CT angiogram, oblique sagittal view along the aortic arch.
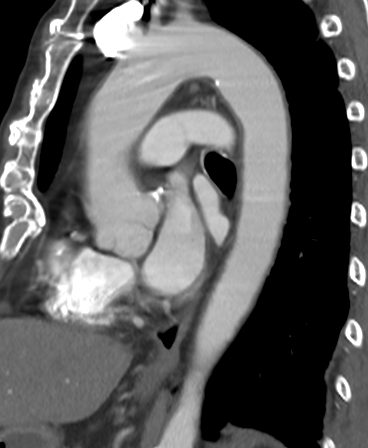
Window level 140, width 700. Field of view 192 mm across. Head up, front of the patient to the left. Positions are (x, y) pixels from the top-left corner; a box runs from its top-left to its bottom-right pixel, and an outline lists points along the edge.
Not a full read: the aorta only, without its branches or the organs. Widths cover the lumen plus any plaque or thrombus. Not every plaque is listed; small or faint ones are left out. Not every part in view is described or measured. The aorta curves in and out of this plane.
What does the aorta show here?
Aorta from the ascending part to the diaphragm outline (184, 12) (195, 22) (226, 29) (274, 70) (290, 117) (290, 191) (270, 266) (232, 341) (199, 388) (205, 390) (193, 447) (153, 447) (178, 407) (192, 337) (236, 241) (243, 203) (240, 128) (209, 78) (191, 76) (174, 87) (143, 128) (125, 170) (87, 175) (86, 122) (117, 56) (150, 24): single lumen, without dissection or stenosis; this cut does not show the true width, up to about 32 mm wide on this picture. Non-calcified wall material: (192, 365); (206, 375); (289, 163). Wall calcification: (216, 82).